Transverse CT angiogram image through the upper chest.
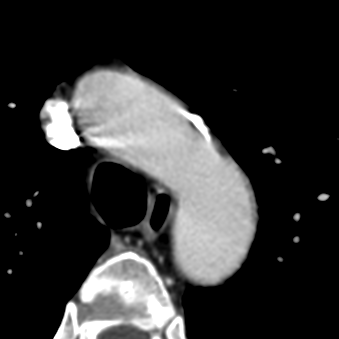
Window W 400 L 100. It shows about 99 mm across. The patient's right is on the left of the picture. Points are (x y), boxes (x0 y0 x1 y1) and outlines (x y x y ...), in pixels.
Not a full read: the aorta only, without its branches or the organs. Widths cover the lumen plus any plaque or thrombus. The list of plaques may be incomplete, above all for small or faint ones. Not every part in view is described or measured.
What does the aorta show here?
Aortic arch outline (100 70 132 72 195 114 211 133 216 152 222 158 230 158 246 181 253 204 253 234 239 264 215 283 201 283 187 276 175 259 175 192 142 168 93 145 83 135 83 125 70 113 77 84): single lumen, without aneurysm or stenosis, seen along its length, about 23 mm in width. Wall calcification: (196 120).